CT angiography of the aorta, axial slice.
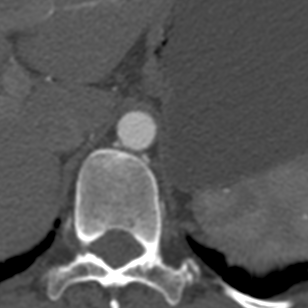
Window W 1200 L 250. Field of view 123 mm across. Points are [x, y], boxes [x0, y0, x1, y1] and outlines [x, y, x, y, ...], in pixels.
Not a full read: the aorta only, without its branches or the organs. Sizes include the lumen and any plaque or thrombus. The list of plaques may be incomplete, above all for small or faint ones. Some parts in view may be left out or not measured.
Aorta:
Aorta [120, 114, 152, 146]: normal, about 13 mm across. Lumen: about 440 HU.
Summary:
Normal aorta here.